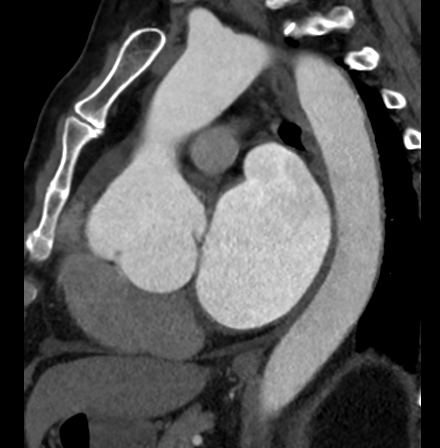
CT angiogram, oblique sagittal view along the aortic arch.
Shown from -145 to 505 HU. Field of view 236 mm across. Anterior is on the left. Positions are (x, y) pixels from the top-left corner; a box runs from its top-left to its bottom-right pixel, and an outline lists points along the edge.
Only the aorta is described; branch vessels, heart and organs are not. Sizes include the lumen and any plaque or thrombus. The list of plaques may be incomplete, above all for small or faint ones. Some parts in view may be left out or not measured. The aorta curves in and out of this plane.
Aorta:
Aorta from the ascending part to the arch outline (233, 33) (248, 35) (263, 43) (268, 49) (269, 62) (212, 120) (175, 144) (175, 166) (203, 205) (205, 233) (87, 233) (85, 230) (92, 207) (132, 162) (145, 140) (145, 126) (154, 94) (185, 52) (188, 40): single lumen, without dissection or stenosis; this cut does not show the true width, cut off-center by this plane.
Descending aorta outline (301, 56) (335, 63) (359, 96) (363, 120) (370, 126) (381, 240) (371, 289) (355, 321) (292, 398) (269, 412) (262, 406) (265, 370) (285, 331) (294, 326) (320, 291) (340, 242) (328, 166) (297, 89) (294, 63): not aneurysmal, dissected or narrowed, up to about 29 mm wide on this picture. Non-calcified plaque or thrombus: (328, 62); (367, 125).
IMPRESSION
No dissection or stenosis here. Atherosclerosis, with non-calcified plaque or thrombus.